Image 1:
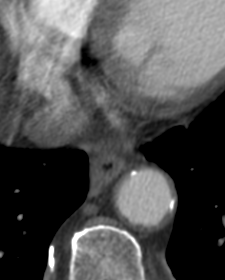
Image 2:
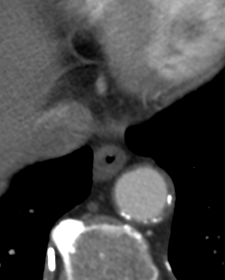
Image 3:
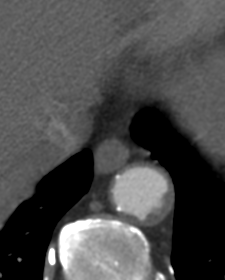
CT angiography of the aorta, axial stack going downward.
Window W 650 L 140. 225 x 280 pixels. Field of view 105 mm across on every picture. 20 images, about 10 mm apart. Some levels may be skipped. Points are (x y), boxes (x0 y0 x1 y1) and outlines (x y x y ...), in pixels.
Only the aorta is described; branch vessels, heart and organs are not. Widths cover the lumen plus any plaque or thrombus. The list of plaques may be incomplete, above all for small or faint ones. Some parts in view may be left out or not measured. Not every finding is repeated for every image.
Image 1. Descending thoracic aorta outline (129 170 154 171 173 187 174 207 171 216 162 225 153 229 137 229 128 225 119 216 119 191 123 184 123 176): no aneurysm, dissection or stenosis, 29 x 26 mm. Calcified plaque: (171 205), along the left wall.
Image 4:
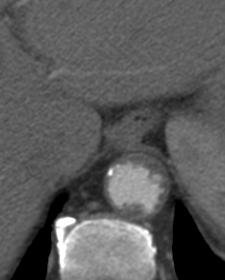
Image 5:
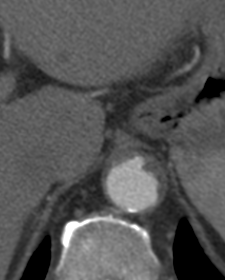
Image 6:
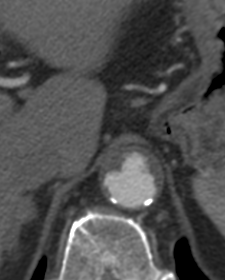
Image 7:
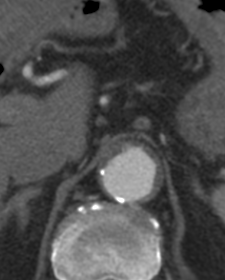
Image 6. Aorta outline (130 146 151 152 163 168 163 188 160 194 144 207 111 202 103 191 100 181 106 160 114 152): mildly dilated, about 29 mm across. Patent lumen: (132 186). Non-calcified plaque or thrombus: (105 188), on the right posterior side; (118 159), along the anterior wall. Calcified plaque: (113 200), on the right posterior side; (148 202), along the left posterior wall.
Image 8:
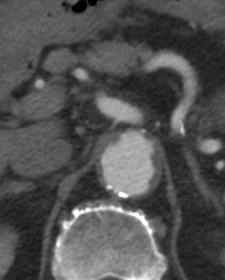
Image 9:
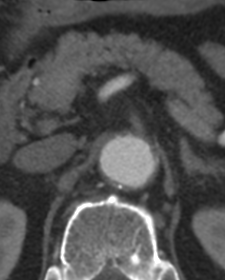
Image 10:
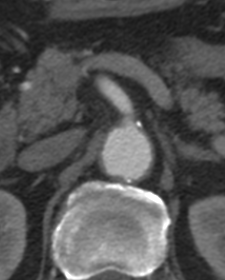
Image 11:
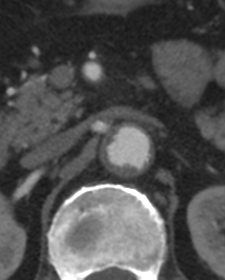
Image 11. Abdominal aorta outline (116 125 132 126 148 141 145 164 138 173 131 176 112 173 100 158 100 144 105 131): no aneurysm, dissection or stenosis, about 24 mm across. Patent lumen: (131 146). Non-calcified plaque or thrombus: (127 170), on the posterior side.
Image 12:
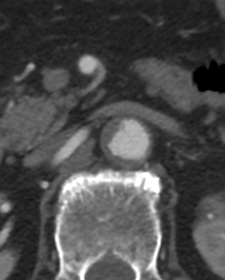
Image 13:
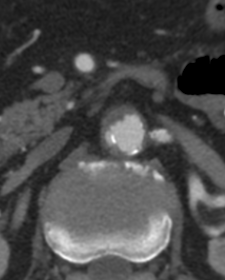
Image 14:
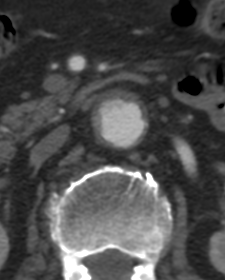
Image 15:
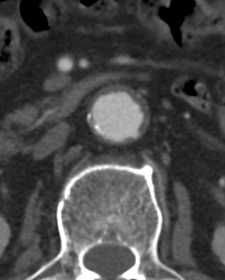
Image 12. Abdominal aorta outline (115 119 140 122 147 134 144 154 131 166 115 163 103 149 103 132): single lumen, without aneurysm or stenosis, diameter about 22 mm. Patent lumen: (130 141). Non-calcified plaque or thrombus: (110 131), along the right wall.
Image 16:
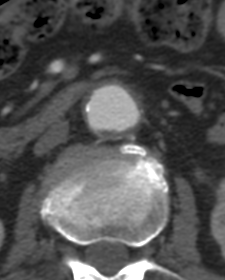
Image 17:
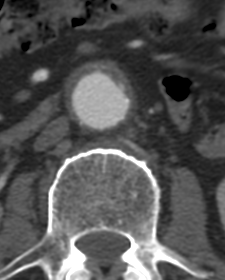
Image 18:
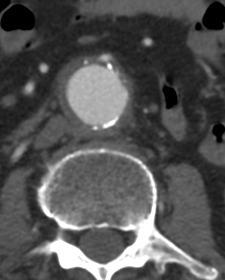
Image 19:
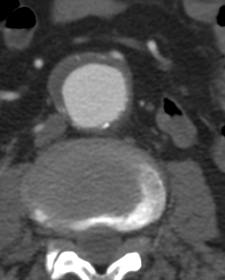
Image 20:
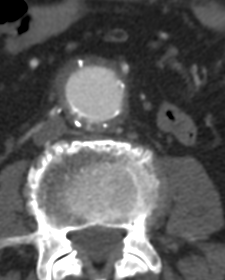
Image 20. Abdominal aorta outline (86 56 101 57 111 62 121 72 127 86 127 112 120 122 105 130 82 130 76 127 60 112 54 96 54 88 60 72 73 60): aneurysmal dilatation, 36 x 34 mm. Patent lumen: (95 92). Non-calcified plaque or thrombus: (60 90), on the right side; (94 61), on the anterior side. Calcified plaque: (75 109), along the right posterior wall; (77 123), along the posterior wall; (80 62), along the anterior wall.
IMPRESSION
Aneurysm of the abdominal aorta, seen from images 17 to 20, widest on image 19 (short axis about 35 mm). Mild dilatation of the aorta, seen from images 4 to 8. Calcified plaque and non-calcified plaque or thrombus.